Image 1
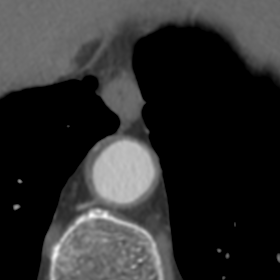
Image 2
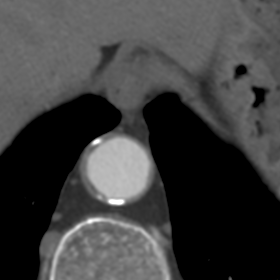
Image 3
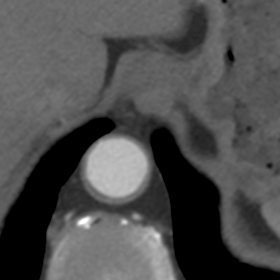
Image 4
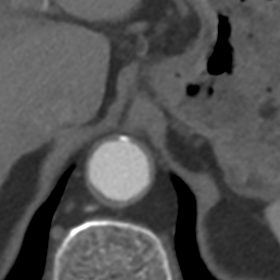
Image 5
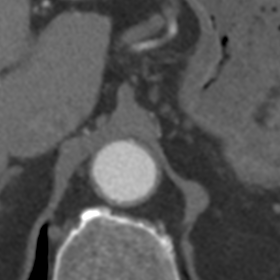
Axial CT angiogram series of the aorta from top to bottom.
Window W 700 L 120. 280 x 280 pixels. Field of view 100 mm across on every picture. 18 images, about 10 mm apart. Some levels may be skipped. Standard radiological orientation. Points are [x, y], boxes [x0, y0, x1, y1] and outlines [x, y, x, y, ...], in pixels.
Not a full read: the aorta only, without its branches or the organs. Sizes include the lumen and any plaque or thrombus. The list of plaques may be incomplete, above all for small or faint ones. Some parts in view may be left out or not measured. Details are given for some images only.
Image 2. Aorta outline [111, 133, 121, 133, 141, 141, 154, 162, 154, 173, 148, 187, 121, 206, 111, 206, 99, 200, 84, 172, 89, 147]: single lumen, without aneurysm or stenosis, measuring 26 by 25 mm. Patent lumen: [119, 169]. Non-calcified wall material: [151, 172], on the left side. Calcified plaque: [96, 141], on the right anterior side; [119, 202], along the posterior wall.
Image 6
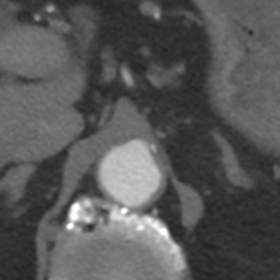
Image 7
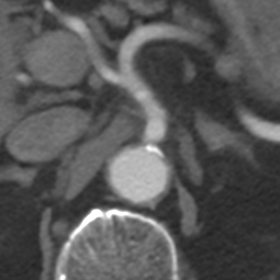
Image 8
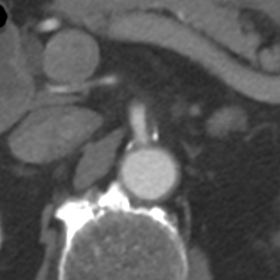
Image 8. Abdominal aorta outline [139, 150, 159, 152, 173, 166, 171, 185, 158, 196, 140, 196, 123, 181, 123, 166]: not aneurysmal, dissected or narrowed, 18 x 17 mm.
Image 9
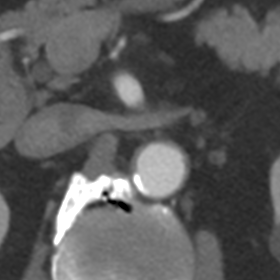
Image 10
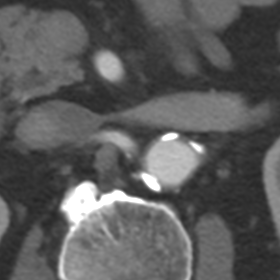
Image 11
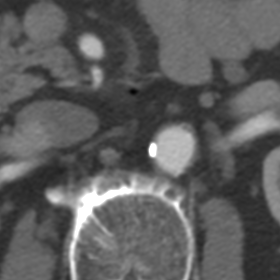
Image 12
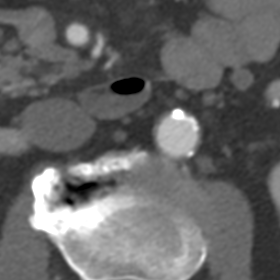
Image 10. Abdominal aorta outline [165, 133, 172, 133, 182, 145, 193, 148, 192, 167, 178, 181, 165, 181, 159, 187, 150, 187, 144, 181, 144, 169, 148, 165, 149, 153]: not aneurysmal, dissected or narrowed, about 16 mm wide, cut at a slant. Patent lumen: [164, 164]. Calcified plaque: [152, 184], on the right posterior side; [170, 136], along the anterior wall.
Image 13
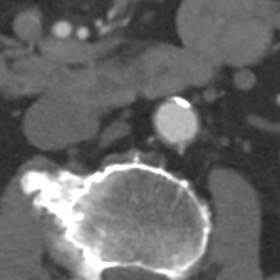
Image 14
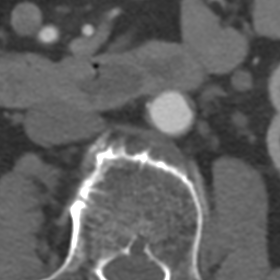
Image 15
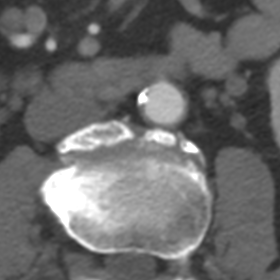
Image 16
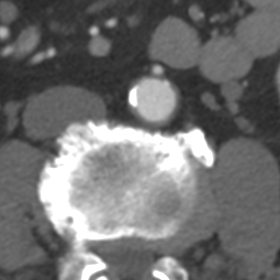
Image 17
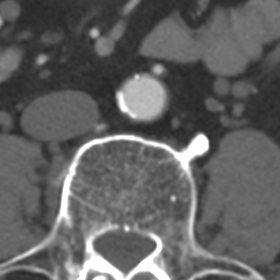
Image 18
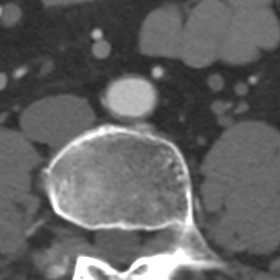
Image 15. Abdominal aorta outline [155, 85, 169, 85, 180, 96, 180, 114, 175, 119, 157, 121, 140, 104, 140, 92]: not aneurysmal, dissected or narrowed, measuring 16 by 13 mm. Calcified plaque: [142, 97], on the right side.
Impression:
No aneurysm, dissection or stenosis on these images. Atherosclerosis, with calcified and non-calcified wall material.